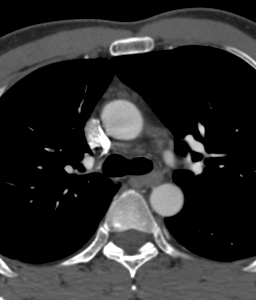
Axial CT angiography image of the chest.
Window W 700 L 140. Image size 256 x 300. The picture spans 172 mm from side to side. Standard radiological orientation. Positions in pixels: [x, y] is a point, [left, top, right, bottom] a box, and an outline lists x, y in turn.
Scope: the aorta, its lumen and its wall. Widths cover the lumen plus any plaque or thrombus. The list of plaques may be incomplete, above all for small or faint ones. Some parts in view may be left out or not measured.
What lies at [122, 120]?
Lumen of the ascending aorta.
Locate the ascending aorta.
[102, 100, 141, 138].
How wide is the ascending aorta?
28 x 25 mm.
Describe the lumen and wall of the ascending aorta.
Lumen: near 260 HU.
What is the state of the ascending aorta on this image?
Unremarkable.
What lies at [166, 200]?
Lumen of the descending aorta.
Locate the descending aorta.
[151, 185, 181, 215].
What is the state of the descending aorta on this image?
Normal.
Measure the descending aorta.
Diameter about 21 mm.
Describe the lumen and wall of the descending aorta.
Lumen: near 260 HU.